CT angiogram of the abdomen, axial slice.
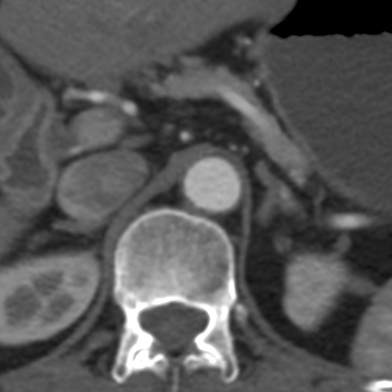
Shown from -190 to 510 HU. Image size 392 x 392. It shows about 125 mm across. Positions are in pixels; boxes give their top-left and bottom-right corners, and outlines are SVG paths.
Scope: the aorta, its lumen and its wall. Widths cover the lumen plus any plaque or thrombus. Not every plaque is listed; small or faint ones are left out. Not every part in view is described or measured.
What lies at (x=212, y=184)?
Contrast-filled lumen of the abdominal aorta.
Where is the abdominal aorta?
x1=184 y1=159 x2=240 y2=210.
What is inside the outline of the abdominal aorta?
Contrast-filled lumen: about 280 HU.
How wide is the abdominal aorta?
Measuring 18 by 16 mm.
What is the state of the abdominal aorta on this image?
Unremarkable.